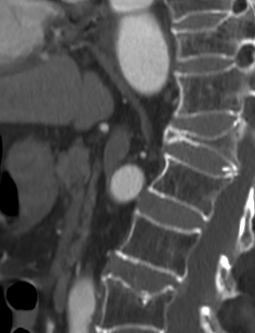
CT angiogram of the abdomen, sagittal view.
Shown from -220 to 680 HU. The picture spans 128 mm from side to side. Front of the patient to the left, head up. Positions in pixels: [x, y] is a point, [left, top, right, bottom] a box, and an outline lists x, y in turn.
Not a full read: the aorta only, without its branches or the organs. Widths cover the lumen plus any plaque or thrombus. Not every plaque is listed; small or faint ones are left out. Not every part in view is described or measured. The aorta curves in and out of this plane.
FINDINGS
Aorta from the descending thoracic part to the abdominal part [110, 0, 168, 90]: single lumen, without aneurysm or stenosis, greatest width here about 24 mm. Non-calcified wall material: [117, 26]; [153, 6].
Abdominal aorta [111, 167, 142, 199]: not aneurysmal, dissected or narrowed, up to about 14 mm wide on this picture.
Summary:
No aneurysm, dissection or stenosis here. Atherosclerosis, with non-calcified plaque or thrombus.